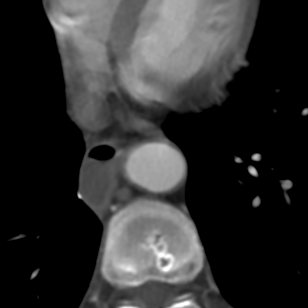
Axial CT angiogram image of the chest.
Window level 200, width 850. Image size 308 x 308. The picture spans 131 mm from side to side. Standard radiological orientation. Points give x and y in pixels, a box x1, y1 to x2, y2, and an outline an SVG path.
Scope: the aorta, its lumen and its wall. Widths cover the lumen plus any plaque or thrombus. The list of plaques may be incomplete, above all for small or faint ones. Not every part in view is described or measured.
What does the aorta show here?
Descending thoracic aorta x1=126 y1=142 x2=183 y2=191: not aneurysmal, dissected or narrowed, measuring 25 by 21 mm.